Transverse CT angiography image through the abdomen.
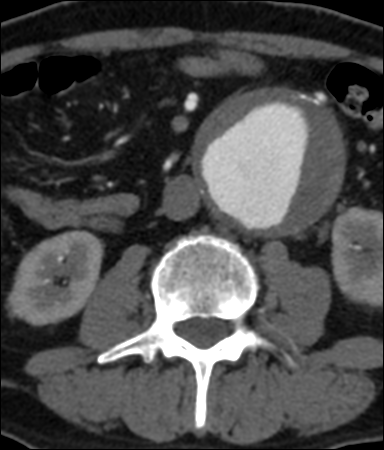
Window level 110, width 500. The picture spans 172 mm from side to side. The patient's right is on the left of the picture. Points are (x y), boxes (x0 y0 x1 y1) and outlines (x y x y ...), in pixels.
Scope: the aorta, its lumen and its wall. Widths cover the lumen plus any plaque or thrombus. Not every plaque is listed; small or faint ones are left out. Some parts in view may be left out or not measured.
FINDINGS
Abdominal aorta (192 87 347 237): aneurysmal, diameter about 69 mm. Contrast-filled lumen: outline (274 104 280 104 283 110 285 106 296 108 303 118 306 137 302 161 296 186 281 219 267 227 248 227 237 216 221 209 213 198 204 179 203 159 209 145 221 138 249 113). Non-calcified wall material: (322 171), nearly circumferential.
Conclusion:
Aneurysm of the abdominal aorta. Non-calcified plaque or thrombus.